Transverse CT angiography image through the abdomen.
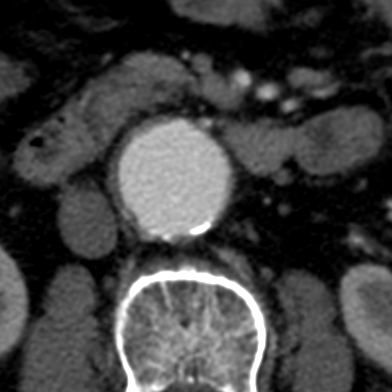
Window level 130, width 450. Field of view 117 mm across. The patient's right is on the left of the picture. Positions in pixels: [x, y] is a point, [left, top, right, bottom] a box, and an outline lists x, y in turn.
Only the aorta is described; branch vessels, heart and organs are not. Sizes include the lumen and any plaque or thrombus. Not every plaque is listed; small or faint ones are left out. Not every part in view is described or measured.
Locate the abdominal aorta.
[119, 119, 228, 239].
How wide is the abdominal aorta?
Diameter about 34 mm.
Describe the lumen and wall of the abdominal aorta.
Patent lumen: about 220 HU. Calcified plaque: [201, 229], along the left posterior wall.
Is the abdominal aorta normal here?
Aneurysmal dilatation.